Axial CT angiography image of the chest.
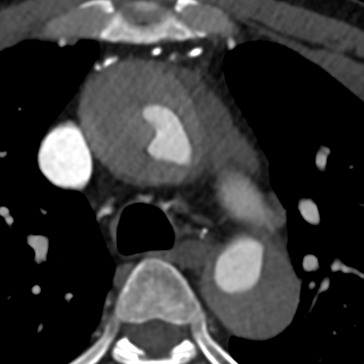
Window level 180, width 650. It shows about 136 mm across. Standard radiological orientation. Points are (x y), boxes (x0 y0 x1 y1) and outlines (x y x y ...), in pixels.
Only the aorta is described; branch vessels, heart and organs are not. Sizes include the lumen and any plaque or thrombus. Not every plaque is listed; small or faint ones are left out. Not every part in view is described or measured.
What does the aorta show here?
Ascending aorta: (80 59 203 181)
- finding: dissection
- size: short axis about 40 mm (oblique cut)
- true lumen: outline (149 103 168 107 178 117 190 147 188 160 159 160 148 152 155 130 146 126 141 111), on the left posterior side
- false lumen: (113 111), around most of the circumference, near 90 HU
Descending aorta: (204 236 294 336)
- finding: dissection
- size: short axis about 33 mm (oblique cut)
- true lumen: outline (244 238 260 243 262 247 258 277 248 289 229 292 216 283 216 262 234 242), on the right anterior side, about 320 HU
- false lumen: (263 308), along the left posterior wall, about 80 HU
The ascending aorta is involved: Stanford type A.